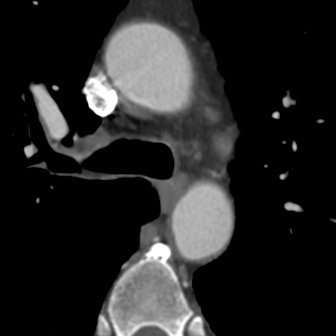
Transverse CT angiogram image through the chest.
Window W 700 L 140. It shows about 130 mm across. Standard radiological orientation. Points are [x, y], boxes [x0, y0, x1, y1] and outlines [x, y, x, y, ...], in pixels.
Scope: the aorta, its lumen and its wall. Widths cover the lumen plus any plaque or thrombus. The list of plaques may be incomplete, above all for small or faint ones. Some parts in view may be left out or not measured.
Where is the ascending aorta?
Outline [134, 25, 157, 25, 173, 34, 181, 44, 188, 61, 188, 86, 187, 98, 178, 107, 162, 111, 134, 102, 113, 83, 108, 72, 109, 45, 122, 30].
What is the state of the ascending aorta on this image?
No aneurysm, dissection or stenosis.
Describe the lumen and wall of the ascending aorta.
Patent lumen: near 270 HU.
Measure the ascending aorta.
About 29 mm wide, cut at a slant.
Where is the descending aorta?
Outline [202, 184, 214, 186, 223, 195, 230, 212, 230, 228, 223, 244, 216, 251, 191, 260, 181, 260, 167, 235, 168, 215, 193, 188].
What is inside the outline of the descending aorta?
Patent lumen: about 270 HU. Non-calcified wall material: [170, 233], on the right side.
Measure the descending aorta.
Short axis about 23 mm (oblique cut).
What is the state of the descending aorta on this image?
No aneurysm, dissection or stenosis.